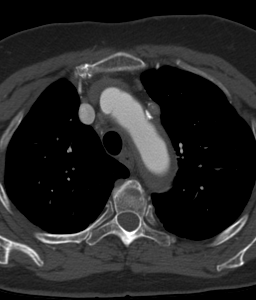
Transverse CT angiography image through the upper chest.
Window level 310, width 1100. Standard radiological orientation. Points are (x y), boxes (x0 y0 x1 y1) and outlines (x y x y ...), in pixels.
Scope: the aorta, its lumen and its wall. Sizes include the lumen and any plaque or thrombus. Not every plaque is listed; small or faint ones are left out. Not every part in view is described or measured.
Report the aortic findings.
Aortic arch: outline (108 88 115 88 128 94 143 109 149 111 154 116 158 125 163 131 174 156 174 177 167 186 163 188 153 188 144 181 142 174 136 166 134 153 122 132 122 125 113 115 110 113 105 113 101 108 101 95)
- finding: non-enhancing thickening of the wall
- lumen: outline (108 88 115 88 128 94 139 104 144 117 153 126 156 134 165 145 168 157 168 163 165 170 162 172 155 172 149 169 127 128 123 126 110 112 105 113 102 110 100 98 102 93), taking 65% of the vessel's area
- wall thickening: outline (152 120 156 120 163 131 174 156 174 177 172 181 163 188 153 188 144 181 142 174 136 166 134 153 122 132 122 127 126 128 147 168 155 173 162 173 168 167 169 157 164 141 157 134 154 126 150 123)
- calcified plaque: (149 116)